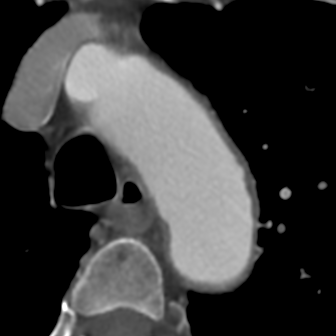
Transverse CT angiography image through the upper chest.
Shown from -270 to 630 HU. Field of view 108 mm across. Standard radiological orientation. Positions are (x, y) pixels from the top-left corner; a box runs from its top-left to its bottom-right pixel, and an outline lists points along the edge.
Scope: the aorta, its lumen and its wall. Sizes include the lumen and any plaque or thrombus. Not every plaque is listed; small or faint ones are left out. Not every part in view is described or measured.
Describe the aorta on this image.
Aortic arch outline (96, 47) (142, 56) (181, 85) (206, 112) (236, 163) (244, 170) (244, 185) (250, 197) (252, 243) (248, 262) (235, 279) (227, 283) (201, 283) (187, 279) (174, 266) (170, 258) (170, 226) (160, 214) (137, 166) (91, 125) (89, 110) (66, 94) (64, 73): single lumen, without aneurysm or stenosis, cut lengthwise, about 29 mm wide.